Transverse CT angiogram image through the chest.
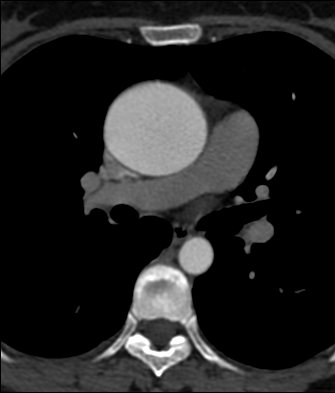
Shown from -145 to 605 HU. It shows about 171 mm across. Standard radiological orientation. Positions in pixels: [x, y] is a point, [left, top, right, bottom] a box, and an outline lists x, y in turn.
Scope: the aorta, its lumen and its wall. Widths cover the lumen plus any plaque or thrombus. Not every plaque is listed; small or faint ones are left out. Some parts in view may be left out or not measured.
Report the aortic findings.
Ascending aorta [105, 84, 205, 175]: aneurysmal dilatation, diameter about 49 mm.
Descending aorta [179, 238, 211, 273]: no aneurysm, dissection or stenosis, measuring 18 by 16 mm.